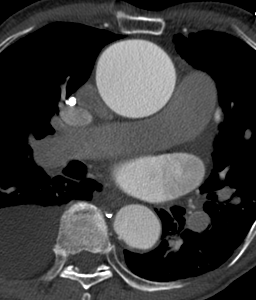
Transverse CT angiogram image through the chest.
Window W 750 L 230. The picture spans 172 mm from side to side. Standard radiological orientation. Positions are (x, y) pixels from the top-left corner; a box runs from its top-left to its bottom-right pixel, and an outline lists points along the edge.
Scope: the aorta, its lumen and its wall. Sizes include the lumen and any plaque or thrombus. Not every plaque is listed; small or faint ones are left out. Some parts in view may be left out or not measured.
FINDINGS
Ascending aorta (96, 39)-(175, 117): aneurysm, 54 x 53 mm. Contrast-filled lumen: about 390 HU.
Descending aorta (113, 204)-(160, 248): wider than usual, measuring 33 by 28 mm.
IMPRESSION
Aneurysm of the ascending aorta. Mild dilatation of the descending aorta.